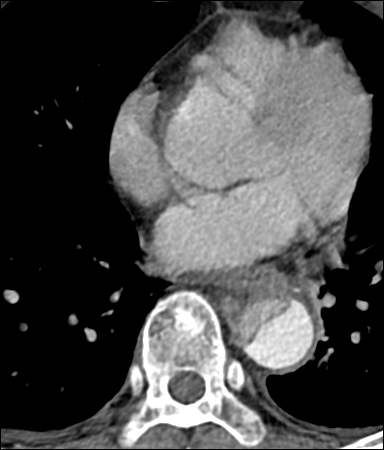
Transverse CT angiogram image through the chest.
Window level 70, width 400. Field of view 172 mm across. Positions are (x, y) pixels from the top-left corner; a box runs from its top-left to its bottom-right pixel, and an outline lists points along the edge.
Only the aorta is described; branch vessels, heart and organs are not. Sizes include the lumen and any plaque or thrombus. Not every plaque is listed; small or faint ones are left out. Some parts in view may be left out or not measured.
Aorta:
Descending thoracic aorta (240, 300)-(312, 368): dissected, with a true and a false lumen, about 32 mm across. True lumen: outline (266, 300) (278, 300) (281, 303) (279, 311) (270, 311) (261, 319) (254, 332) (245, 338) (240, 332) (240, 328) (245, 327) (242, 316) (255, 303), along the right anterior wall, near 130 HU. False lumen: outline (291, 300) (299, 302) (309, 315) (312, 340) (305, 353) (289, 366) (270, 368) (261, 365) (245, 352) (244, 344) (250, 344) (260, 330) (261, 323) (271, 320) (275, 314) (282, 314) (290, 306), on the left posterior side, near 220 HU.
Summary:
Dissection of the descending thoracic aorta.